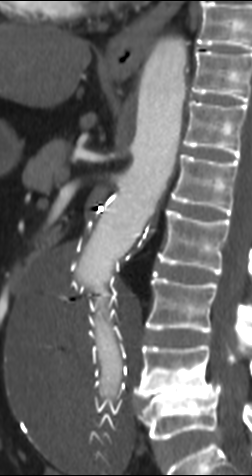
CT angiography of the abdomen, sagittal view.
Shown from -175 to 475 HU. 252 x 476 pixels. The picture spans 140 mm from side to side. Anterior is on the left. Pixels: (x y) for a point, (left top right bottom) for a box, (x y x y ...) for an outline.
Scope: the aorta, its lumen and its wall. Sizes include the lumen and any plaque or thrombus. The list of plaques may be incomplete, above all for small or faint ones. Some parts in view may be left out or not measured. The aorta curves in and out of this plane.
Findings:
Aorta from the diaphragm to the abdominal part outline (161 38 186 40 185 111 172 169 151 214 155 223 143 229 147 236 141 244 121 253 102 214 96 213 114 207 123 192 118 184 133 160 127 133 137 127 132 110 138 109 139 77): wider than usual in the abdominal part, greatest width here about 26 mm. Non-calcified plaque or thrombus: (131 135); (149 222).
Abdominal aorta (2 214 141 474): aneurysmal dilatation, up to about 74 mm wide on this picture. Patent lumen: outline (100 220 120 251 105 284 111 292 110 333 124 364 115 390 104 394 97 378 99 346 93 345 100 308 95 292 100 290 80 283 72 262 80 262), about 300 HU. Non-calcified plaque or thrombus: (48 358). Calcified plaque: (23 427). A stent is in place; its struts show as bright spots around the lumen.
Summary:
Mild dilatation of the abdominal aorta. Aneurysm of the abdominal aorta. Calcified plaque and non-calcified plaque or thrombus.